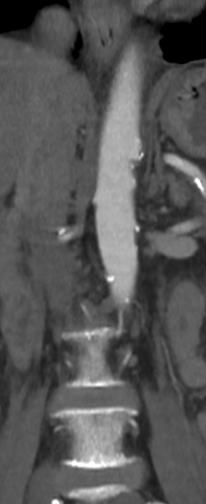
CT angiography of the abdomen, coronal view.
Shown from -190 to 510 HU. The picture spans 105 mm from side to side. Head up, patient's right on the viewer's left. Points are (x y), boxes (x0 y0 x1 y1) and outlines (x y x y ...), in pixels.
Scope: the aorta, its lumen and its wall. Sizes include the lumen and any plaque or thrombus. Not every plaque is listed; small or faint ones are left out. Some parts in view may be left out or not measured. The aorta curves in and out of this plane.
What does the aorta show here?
Aorta from the diaphragm to the abdominal part outline (127 58 133 58 136 130 144 150 132 166 135 177 129 191 136 225 132 240 139 264 132 277 138 279 131 286 128 302 122 302 106 277 94 195 104 127 121 64): no aneurysm, dissection or stenosis, up to about 20 mm wide on this picture. Wall calcification: (111 277).